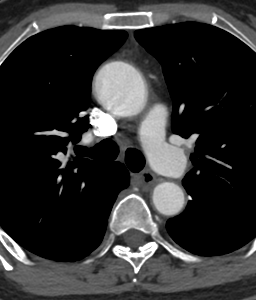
CT angiogram of the chest, axial slice.
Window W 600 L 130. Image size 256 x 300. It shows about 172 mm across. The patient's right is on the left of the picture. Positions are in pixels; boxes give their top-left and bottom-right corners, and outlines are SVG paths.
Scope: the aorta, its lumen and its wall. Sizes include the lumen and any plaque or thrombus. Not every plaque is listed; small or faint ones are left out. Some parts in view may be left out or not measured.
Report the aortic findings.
Ascending aorta: outline M114 62H121L131 66L138 73L143 82L144 96L142 107L133 114L113 115L98 96L96 88L97 76L106 65Z
- finding: slightly wide (borderline), with no dissection or stenosis
- size: measuring 38 by 31 mm
Descending thoracic aorta: outline M164 181L179 183L189 195V200L184 208L177 214L164 215L159 213L153 206V190L159 183Z
- finding: single lumen, without aneurysm or stenosis
- size: 25 x 24 mm
- patent lumen: outline M163 183H172L177 186L182 193L183 202L177 211L173 213H164L160 211L154 202L153 197L155 188Z, near 280 HU